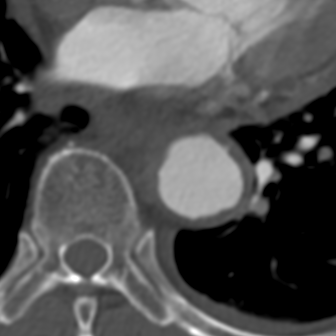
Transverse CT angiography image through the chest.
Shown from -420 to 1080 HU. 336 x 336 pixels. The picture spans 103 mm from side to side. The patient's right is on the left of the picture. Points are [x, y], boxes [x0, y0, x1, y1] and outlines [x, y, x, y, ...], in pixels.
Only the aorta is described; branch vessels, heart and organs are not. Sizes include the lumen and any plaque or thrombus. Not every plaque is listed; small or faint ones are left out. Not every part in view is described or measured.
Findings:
Descending aorta outline [179, 129, 206, 129, 230, 140, 243, 153, 250, 169, 250, 191, 230, 215, 218, 220, 188, 220, 159, 204, 148, 191, 146, 162, 150, 153, 166, 135]: single lumen, without aneurysm or stenosis, about 30 mm across. Patent lumen: [199, 178], about 580 HU. Non-calcified plaque or thrombus: [160, 151], on the right anterior side; [236, 154], along the left wall.
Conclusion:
No aneurysm, dissection or stenosis here. Non-calcified plaque or thrombus.